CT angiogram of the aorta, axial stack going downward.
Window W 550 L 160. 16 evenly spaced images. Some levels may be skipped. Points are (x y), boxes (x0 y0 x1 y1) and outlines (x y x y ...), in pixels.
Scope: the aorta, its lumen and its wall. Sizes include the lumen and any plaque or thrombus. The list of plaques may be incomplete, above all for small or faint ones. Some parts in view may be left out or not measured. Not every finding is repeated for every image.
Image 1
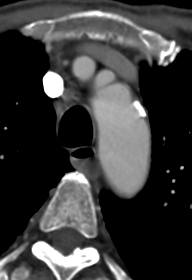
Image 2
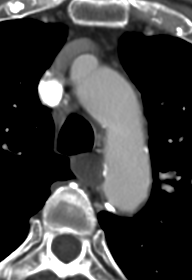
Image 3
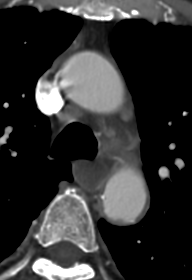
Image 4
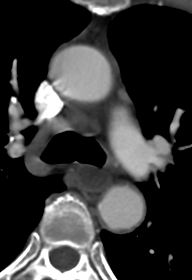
Image 4. Ascending aorta outline (79 46 93 49 104 57 108 64 110 82 108 91 102 97 85 102 72 102 65 100 52 85 52 66 63 50): no aneurysm, dissection or stenosis. Descending thoracic aorta outline (117 184 135 187 143 195 147 204 147 212 143 221 135 229 127 232 117 232 110 229 101 220 98 213 98 203 101 196 109 187): single lumen, without aneurysm or stenosis. Patent lumen: (121 208). Non-calcified plaque or thrombus: (134 227), on the left posterior side.
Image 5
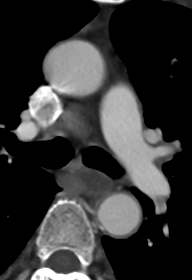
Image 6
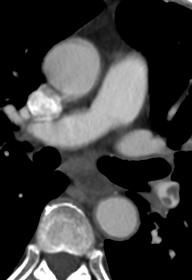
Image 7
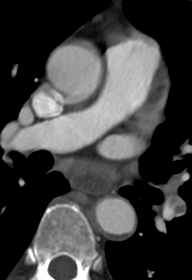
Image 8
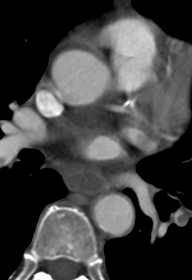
Image 8. Proximal ascending aorta outline (84 42 94 42 105 47 115 63 115 74 108 94 92 103 81 102 65 94 58 85 54 71 55 60 62 50): no aneurysm, dissection or stenosis. Descending thoracic aorta outline (108 192 118 192 127 196 135 209 134 224 127 232 118 237 108 237 98 232 90 219 90 210 95 200 103 193): single lumen, without aneurysm or stenosis. Patent lumen: (111 212). Non-calcified plaque or thrombus: (92 218), along the right wall; (106 233), on the posterior side.
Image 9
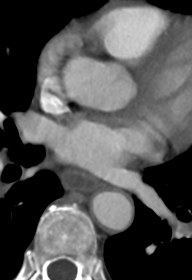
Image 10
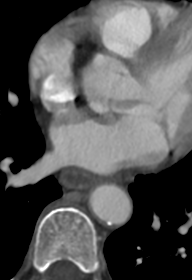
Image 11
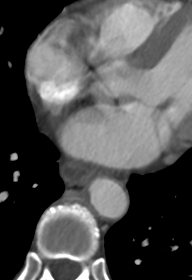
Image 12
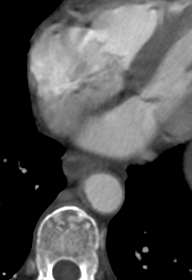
Image 12. Descending thoracic aorta outline (94 174 108 174 118 182 121 197 113 210 99 210 92 205 87 197 85 181): single lumen, without aneurysm or stenosis.
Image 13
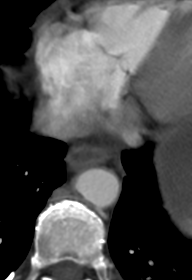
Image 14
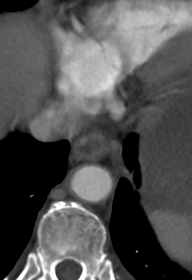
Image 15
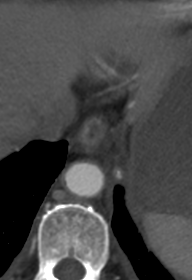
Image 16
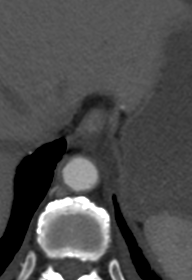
Image 13. Descending thoracic aorta outline (93 169 101 169 111 174 118 184 115 197 101 207 86 199 76 186 78 179): no aneurysm, dissection or stenosis.
Summary:
No aneurysm, dissection or stenosis on these images. Atherosclerosis, with calcified and non-calcified wall material.